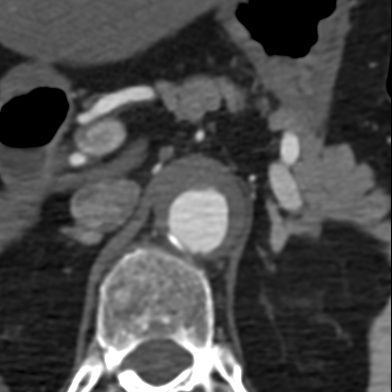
CT angiography of the aorta, axial slice.
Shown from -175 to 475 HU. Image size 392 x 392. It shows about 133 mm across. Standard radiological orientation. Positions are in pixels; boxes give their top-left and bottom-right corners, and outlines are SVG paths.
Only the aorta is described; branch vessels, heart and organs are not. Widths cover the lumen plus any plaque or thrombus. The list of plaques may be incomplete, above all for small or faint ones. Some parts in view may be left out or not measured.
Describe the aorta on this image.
[{"segment": "aorta", "location": "x1=153 y1=162 x2=245 y2=257", "finding": "non-enhancing thickening of the wall", "size": "about 32 mm across", "patent lumen": "(x=198, y=219), taking 45% of the vessel's area", "wall thickening": "(x=193, y=177), along the anterior wall, about 70 HU", "calcified plaque": "(x=173, y=239), on the right posterior side"}]